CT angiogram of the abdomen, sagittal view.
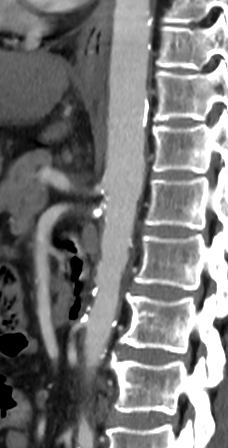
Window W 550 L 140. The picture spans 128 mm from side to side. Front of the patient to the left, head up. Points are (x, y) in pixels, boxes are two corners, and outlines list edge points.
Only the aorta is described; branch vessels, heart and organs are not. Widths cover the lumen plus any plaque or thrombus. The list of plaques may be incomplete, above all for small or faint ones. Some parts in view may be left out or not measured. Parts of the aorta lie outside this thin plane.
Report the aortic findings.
Aorta from the descending thoracic part to the abdominal part outline (116, 0) (148, 0) (153, 21) (144, 80) (149, 112) (132, 249) (114, 308) (115, 327) (102, 346) (107, 348) (104, 359) (88, 365) (89, 324) (80, 320) (95, 304) (92, 293) (106, 225) (97, 213) (103, 199) (97, 188) (108, 166): not aneurysmal, dissected or narrowed, up to about 22 mm wide on this picture. Non-calcified plaque or thrombus: outline (128, 260) (123, 286) (119, 292) (120, 272). Wall calcification: (84, 319); (94, 292); (98, 212); (102, 191); (146, 107); (150, 22).